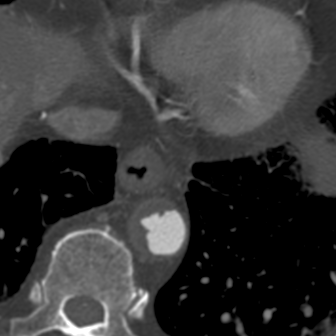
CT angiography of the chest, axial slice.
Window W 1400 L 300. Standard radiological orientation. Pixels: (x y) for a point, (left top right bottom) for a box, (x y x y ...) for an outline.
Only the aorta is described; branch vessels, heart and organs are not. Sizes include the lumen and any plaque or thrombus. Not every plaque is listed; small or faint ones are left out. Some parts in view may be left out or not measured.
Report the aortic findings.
Descending aorta: (132 205 186 259)
- finding: non-enhancing thickening of the wall
- lumen: outline (167 211 175 211 181 217 184 235 174 252 156 254 149 249 149 230 142 220 151 215 161 217), taking 60% of the vessel's area
- wall thickening: outline (153 205 165 205 168 210 161 216 151 214 144 217 141 223 148 230 148 249 156 255 166 255 165 259 144 256 132 238 136 217), along the right wall, near 40 HU